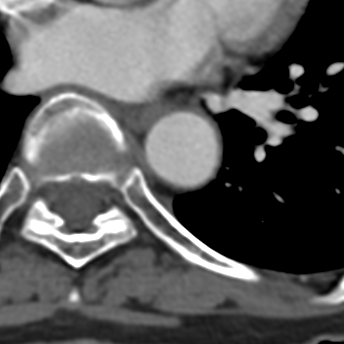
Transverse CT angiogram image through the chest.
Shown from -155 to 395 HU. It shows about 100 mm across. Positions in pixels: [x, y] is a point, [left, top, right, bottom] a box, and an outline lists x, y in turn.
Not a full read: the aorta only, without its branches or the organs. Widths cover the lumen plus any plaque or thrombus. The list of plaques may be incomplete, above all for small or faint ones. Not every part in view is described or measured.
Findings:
Descending thoracic aorta [146, 112, 216, 185]: not aneurysmal, dissected or narrowed, measuring 22 by 21 mm. Contrast-filled lumen: about 230 HU.
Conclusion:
No aneurysm, dissection or stenosis here.